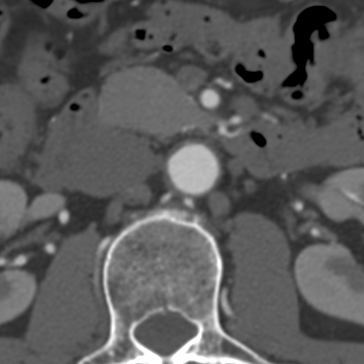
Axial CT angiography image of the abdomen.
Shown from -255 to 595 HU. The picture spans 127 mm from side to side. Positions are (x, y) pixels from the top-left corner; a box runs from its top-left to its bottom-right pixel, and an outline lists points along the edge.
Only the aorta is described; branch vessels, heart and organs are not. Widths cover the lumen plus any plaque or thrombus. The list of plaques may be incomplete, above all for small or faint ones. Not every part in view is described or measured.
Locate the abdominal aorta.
(167, 144)-(218, 193).
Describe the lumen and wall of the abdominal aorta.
Contrast-filled lumen: near 360 HU.
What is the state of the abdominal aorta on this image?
Not aneurysmal, dissected or narrowed.
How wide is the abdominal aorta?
About 18 mm across.